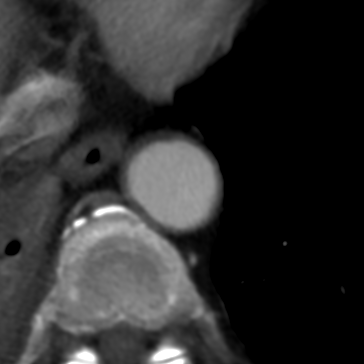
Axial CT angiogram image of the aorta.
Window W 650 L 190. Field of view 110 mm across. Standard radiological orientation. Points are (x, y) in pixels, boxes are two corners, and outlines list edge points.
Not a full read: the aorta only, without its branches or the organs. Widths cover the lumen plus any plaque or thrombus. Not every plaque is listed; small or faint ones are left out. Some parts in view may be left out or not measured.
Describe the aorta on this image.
Aorta (120, 133)-(221, 227): no aneurysm, dissection or stenosis, diameter about 29 mm. Patent lumen: (174, 183), near 240 HU. Non-calcified wall material: (146, 144), on the right anterior side.